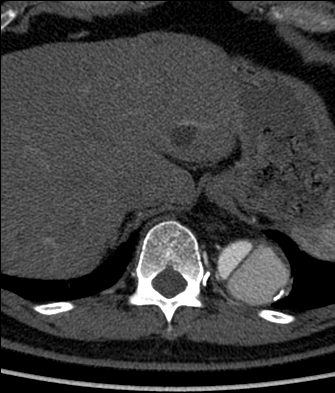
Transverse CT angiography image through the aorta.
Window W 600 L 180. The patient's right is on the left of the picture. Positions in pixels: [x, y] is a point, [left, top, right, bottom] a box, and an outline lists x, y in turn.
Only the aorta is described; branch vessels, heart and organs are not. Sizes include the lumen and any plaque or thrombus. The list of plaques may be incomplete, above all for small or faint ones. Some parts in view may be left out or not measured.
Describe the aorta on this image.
[{"segment": "aorta", "location": "outline [245, 240, 254, 246, 264, 245, 270, 248, 289, 272, 282, 294, 277, 299, 261, 304, 250, 304, 244, 300, 237, 299, 232, 295, 224, 280, 221, 279, 217, 272, 217, 263, 227, 246, 236, 241]", "finding": "dissection", "true lumen": "[226, 261], on the right anterior side", "false lumen": "outline [259, 245, 264, 245, 266, 248, 271, 249, 285, 265, 289, 276, 283, 288, 281, 287, 275, 291, 270, 302, 250, 304, 232, 295, 227, 286, 228, 278], on the left posterior side, about 200 HU", "calcified plaque": "[277, 297], on the left posterior side"}]